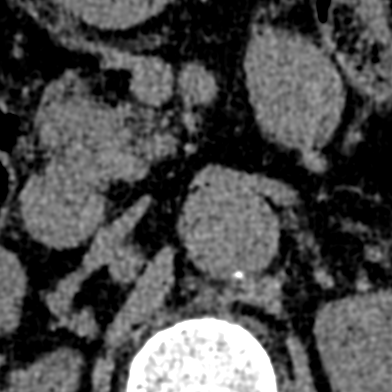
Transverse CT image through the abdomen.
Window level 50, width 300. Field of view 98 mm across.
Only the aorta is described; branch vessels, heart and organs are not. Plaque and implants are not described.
In view: abdominal aorta.
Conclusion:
This is an unenhanced scan. The aortic blood measures about 50 HU. No aortic aneurysm.